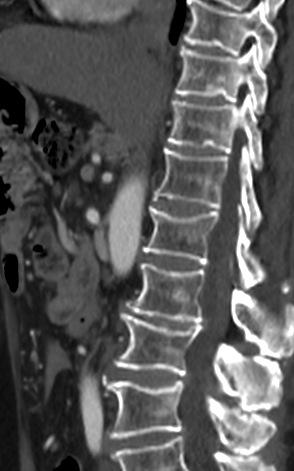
CT angiography of the abdomen, sagittal view.
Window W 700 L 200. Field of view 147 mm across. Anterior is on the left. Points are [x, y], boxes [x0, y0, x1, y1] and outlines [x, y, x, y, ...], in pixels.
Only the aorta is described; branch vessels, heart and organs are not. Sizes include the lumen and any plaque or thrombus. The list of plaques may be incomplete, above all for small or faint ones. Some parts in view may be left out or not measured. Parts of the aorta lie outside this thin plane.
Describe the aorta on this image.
Abdominal aorta [108, 181, 143, 272]: single lumen, without aneurysm or stenosis, cut off-center by this plane.
Abdominal aorta [82, 377, 102, 425]: no aneurysm, dissection or stenosis, cut off-center by this plane.